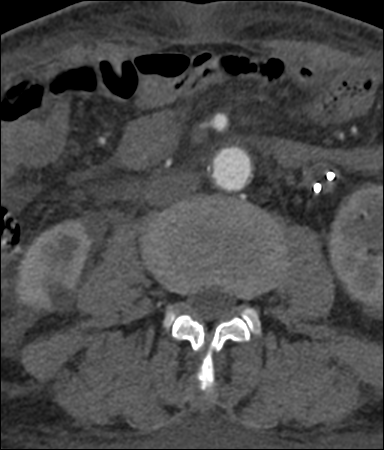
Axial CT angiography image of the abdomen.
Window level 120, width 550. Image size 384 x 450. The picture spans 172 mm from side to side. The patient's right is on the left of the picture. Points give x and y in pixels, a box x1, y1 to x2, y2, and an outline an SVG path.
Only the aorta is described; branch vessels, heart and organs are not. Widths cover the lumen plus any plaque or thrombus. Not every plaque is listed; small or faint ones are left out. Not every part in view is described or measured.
FINDINGS
Abdominal aorta x1=207 y1=146 x2=254 y2=191: not aneurysmal, dissected or narrowed, 22 x 20 mm. Lumen: outline M231 147L243 150L248 156L251 168L246 182L239 189H226L216 183L212 176L213 159L222 149Z.
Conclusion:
No aneurysm, dissection or stenosis here.